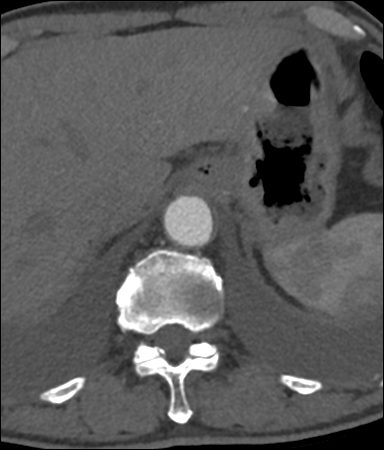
CT angiogram of the aorta, axial slice.
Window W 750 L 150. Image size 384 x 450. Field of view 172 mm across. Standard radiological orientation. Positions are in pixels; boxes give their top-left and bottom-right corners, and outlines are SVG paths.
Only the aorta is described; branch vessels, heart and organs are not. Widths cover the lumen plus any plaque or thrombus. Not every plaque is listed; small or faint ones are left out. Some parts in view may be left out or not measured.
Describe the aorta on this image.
Aorta: outline M181 194L201 195L215 209V233L204 245L197 248L174 245L165 236L162 228V213L165 206Z
- finding: single lumen, without aneurysm or stenosis
- size: measuring 25 by 25 mm
- patent lumen: outline M181 197L197 198L209 210L210 230L203 242H180L167 229V211L170 205Z
- non-calcified plaque or thrombus: outline M201 197H205L215 209L216 229L212 237H209L212 217Z, along the left wall, near 50 HU